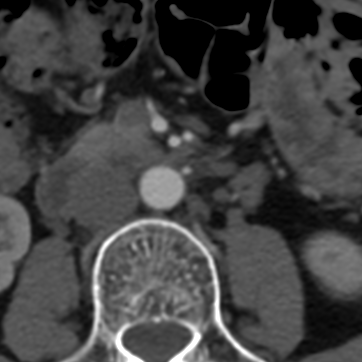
Transverse CT angiography image through the abdomen.
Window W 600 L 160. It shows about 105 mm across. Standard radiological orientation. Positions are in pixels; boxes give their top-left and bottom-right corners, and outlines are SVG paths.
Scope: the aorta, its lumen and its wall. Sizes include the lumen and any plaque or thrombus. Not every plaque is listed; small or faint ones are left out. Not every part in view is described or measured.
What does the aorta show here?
Abdominal aorta: x1=141 y1=170 x2=182 y2=205
- finding: single lumen, without aneurysm or stenosis
- size: 12 x 10 mm
- contrast-filled lumen: near 230 HU